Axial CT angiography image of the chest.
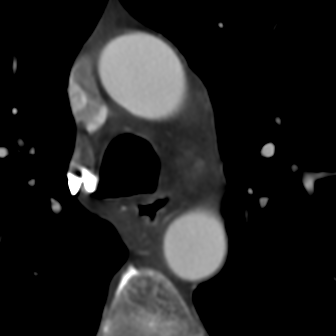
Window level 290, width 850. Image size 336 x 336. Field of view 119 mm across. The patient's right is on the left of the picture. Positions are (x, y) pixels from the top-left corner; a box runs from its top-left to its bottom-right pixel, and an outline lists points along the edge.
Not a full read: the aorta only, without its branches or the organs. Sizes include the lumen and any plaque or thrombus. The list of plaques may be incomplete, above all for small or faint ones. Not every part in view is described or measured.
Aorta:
Ascending aorta (100, 34)-(184, 118): not aneurysmal, dissected or narrowed, short axis about 27 mm (oblique cut).
Descending aorta (164, 211)-(224, 279): no aneurysm, dissection or stenosis, 24 x 22 mm. Patent lumen: about 420 HU.
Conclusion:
No aneurysm, dissection or stenosis here.